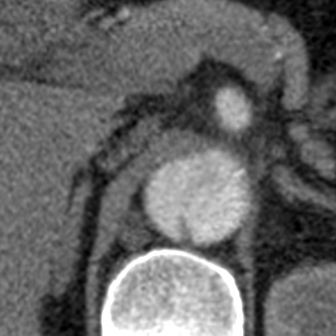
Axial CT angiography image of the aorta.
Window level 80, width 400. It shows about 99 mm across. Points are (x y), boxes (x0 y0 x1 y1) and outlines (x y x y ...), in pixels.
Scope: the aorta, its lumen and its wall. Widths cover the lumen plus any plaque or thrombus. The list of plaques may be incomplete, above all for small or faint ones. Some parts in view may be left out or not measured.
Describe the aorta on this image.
Aorta (149 153 247 241): dissection, with two lumens, 30 x 25 mm. True lumen: outline (230 179 243 191 241 200 245 206 238 222 220 238 195 241 192 226 210 197), along the left posterior wall. False lumen: outline (211 153 231 163 229 179 216 187 191 226 181 213 175 217 176 232 168 234 150 205 153 183 163 167 199 158 193 168 204 174 198 181 190 177 192 184 184 190 193 196 194 186 213 183 217 176 209 168), along the right anterior wall, near 160 HU.